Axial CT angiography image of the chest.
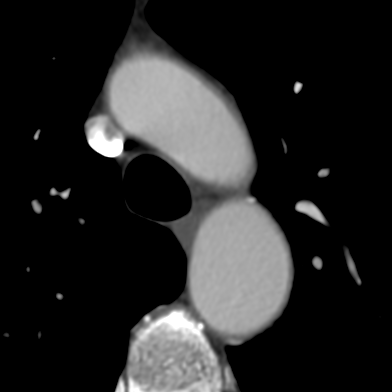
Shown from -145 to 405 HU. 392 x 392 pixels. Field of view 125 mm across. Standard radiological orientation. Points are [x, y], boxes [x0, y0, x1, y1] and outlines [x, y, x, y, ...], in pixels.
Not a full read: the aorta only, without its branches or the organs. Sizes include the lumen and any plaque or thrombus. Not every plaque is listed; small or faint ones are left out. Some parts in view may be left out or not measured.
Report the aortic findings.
Ascending aorta [112, 66, 248, 179]: single lumen, without aneurysm or stenosis, seen along its length, about 24 mm in width. Contrast-filled lumen: about 230 HU.
Descending thoracic aorta [192, 199, 286, 331]: single lumen, without aneurysm or stenosis, about 30 mm wide, cut at a slant.